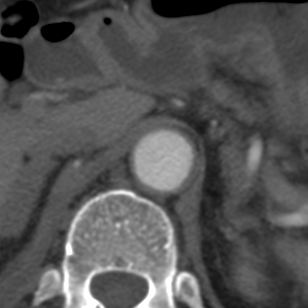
CT angiography of the aorta, axial slice.
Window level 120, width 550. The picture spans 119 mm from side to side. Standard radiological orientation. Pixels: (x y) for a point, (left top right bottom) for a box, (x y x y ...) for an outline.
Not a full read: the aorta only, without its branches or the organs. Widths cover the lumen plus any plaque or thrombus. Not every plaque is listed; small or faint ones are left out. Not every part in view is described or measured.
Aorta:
Aorta (134 130 192 190): not aneurysmal, dissected or narrowed, 24 x 23 mm. Contrast-filled lumen: near 210 HU.
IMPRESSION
No aneurysm, dissection or stenosis here.